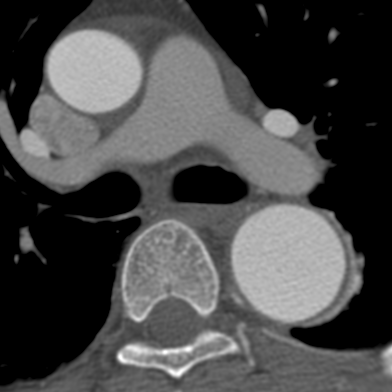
Transverse CT angiogram image through the chest.
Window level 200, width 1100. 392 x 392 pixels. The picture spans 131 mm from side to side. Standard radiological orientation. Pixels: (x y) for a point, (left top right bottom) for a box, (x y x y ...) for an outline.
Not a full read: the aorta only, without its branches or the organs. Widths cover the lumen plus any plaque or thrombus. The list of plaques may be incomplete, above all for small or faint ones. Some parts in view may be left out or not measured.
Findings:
Ascending aorta (48 30 139 111): single lumen, without aneurysm or stenosis, short axis about 27 mm (oblique cut). Contrast-filled lumen: near 440 HU.
Descending thoracic aorta (232 206 344 321): aneurysmal, 39 x 37 mm.
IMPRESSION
Aneurysm of the descending thoracic aorta.